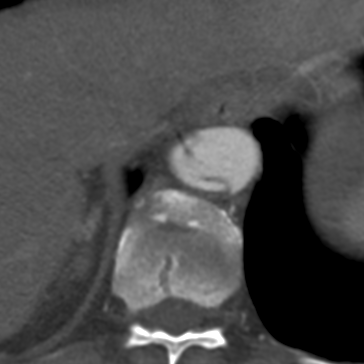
Axial CT angiography image of the aorta.
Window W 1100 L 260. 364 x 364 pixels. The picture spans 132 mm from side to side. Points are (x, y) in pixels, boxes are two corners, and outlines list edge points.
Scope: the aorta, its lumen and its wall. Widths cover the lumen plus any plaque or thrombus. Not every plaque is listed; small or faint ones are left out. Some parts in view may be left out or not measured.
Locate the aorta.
Outline (209, 127) (237, 127) (256, 143) (256, 170) (239, 191) (207, 191) (185, 184) (172, 167) (173, 148).
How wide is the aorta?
About 24 mm wide, cut at a slant.
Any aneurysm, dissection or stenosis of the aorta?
Dissection.
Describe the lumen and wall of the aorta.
True lumen: (188, 175), along the right posterior wall, about 400 HU. False lumen: (225, 152), on the left anterior side, near 440 HU.